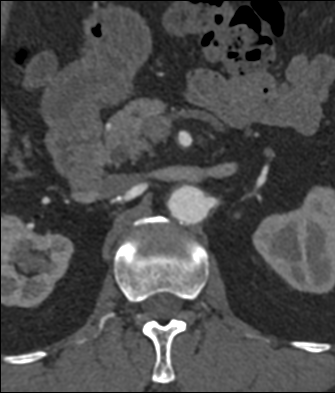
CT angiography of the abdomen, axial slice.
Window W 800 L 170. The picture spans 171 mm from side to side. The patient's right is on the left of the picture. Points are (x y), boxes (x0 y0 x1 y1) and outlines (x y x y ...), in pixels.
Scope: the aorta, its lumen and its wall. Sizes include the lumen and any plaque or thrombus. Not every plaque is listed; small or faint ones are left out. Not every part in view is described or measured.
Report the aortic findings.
Abdominal aorta: (165 183 210 224)
- finding: not aneurysmal, dissected or narrowed
- size: measuring 24 by 20 mm